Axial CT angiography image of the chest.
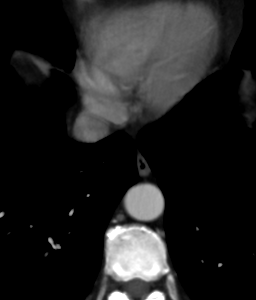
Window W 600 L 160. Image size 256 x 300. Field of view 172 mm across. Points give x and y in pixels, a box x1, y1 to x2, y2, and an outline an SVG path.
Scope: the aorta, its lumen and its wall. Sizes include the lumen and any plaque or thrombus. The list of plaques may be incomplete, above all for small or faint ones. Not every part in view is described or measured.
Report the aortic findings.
Descending aorta outline M144 184L154 186L160 192L163 201L161 212L151 219L136 218L129 213L125 204V198L128 191L133 187Z: single lumen, without aneurysm or stenosis, about 25 mm across.